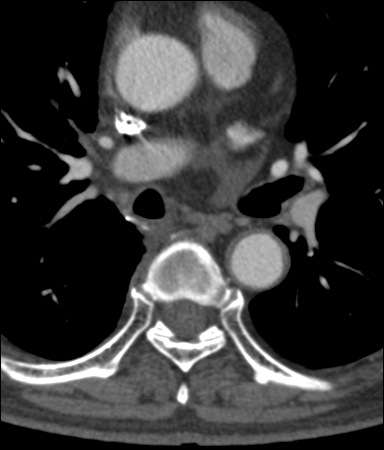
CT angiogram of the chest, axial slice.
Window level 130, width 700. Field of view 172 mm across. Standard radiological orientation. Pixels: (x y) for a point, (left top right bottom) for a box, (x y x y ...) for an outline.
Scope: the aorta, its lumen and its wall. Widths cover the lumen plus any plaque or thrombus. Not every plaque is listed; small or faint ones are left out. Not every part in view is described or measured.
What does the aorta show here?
Ascending aorta (116 35 197 110): borderline in width, below aneurysm size; no dissection or stenosis, measuring 37 by 34 mm.
Descending thoracic aorta (225 227 288 290): single lumen, without aneurysm or stenosis, measuring 29 by 29 mm. Lumen: outline (251 234 267 234 281 249 281 273 264 287 252 287 239 281 231 269 234 249 241 239). Non-calcified wall material: outline (250 227 269 228 282 238 287 246 287 266 284 266 282 249 278 242 270 234 263 232 242 237 231 253 230 266 225 264 228 243 241 230), along the anterior wall.